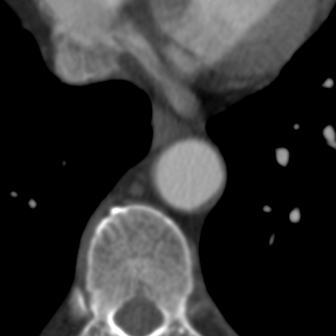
CT angiography of the chest, axial slice.
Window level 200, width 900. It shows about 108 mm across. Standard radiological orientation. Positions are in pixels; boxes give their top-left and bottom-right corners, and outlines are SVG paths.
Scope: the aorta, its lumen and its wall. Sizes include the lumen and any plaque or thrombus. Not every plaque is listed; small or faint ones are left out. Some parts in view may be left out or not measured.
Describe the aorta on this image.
Descending aorta: outline M179 142H201L218 159L222 171L218 194L203 209H186L169 203L156 183L158 161Z
- finding: single lumen, without aneurysm or stenosis
- size: 22 x 21 mm